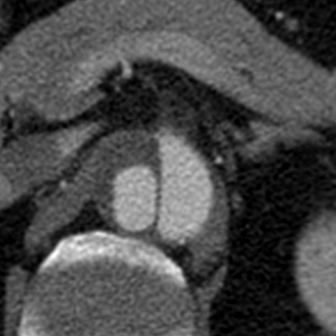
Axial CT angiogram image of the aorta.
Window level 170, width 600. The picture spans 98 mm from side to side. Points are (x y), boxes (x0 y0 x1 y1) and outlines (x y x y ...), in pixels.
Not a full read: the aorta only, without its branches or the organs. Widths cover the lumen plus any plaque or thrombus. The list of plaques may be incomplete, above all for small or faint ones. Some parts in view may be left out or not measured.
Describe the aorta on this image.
Aorta (99 131 210 243): dissection, with two lumens, about 34 mm across. True lumen: outline (166 134 182 138 208 171 208 217 194 236 163 235 166 206 161 201 163 161 159 141), along the left wall. False lumen: outline (131 166 148 166 156 183 153 222 134 231 125 229 115 219 113 208 115 178), on the right posterior side, about 250 HU. Non-calcified wall material: outline (137 131 149 131 149 137 159 145 160 176 154 176 148 165 131 165 118 172 112 182 114 218 110 219 99 199 99 168 106 152 120 138), along the right anterior wall; outline (152 224 162 235 163 243 136 236 136 230), on the posterior side.